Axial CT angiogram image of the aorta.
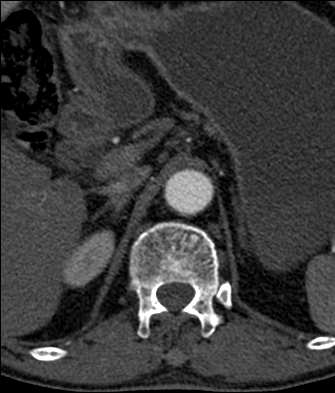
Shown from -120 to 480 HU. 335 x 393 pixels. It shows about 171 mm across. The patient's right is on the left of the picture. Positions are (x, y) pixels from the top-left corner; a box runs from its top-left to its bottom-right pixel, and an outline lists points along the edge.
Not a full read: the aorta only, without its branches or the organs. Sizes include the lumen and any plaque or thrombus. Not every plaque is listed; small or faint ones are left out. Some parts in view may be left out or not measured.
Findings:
Aorta (165, 166)-(215, 216): wider than usual, measuring 26 by 26 mm. Patent lumen: (189, 191). Non-calcified wall material: (205, 208), along the left posterior wall.
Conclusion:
Mild dilatation of the aorta. Atherosclerosis, with non-calcified plaque or thrombus.